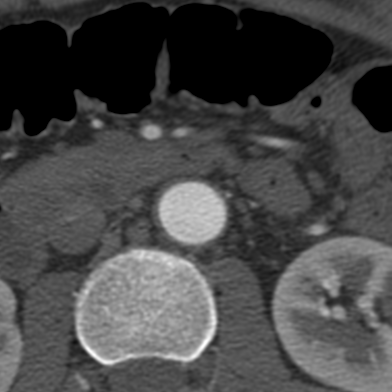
Transverse CT angiography image through the abdomen.
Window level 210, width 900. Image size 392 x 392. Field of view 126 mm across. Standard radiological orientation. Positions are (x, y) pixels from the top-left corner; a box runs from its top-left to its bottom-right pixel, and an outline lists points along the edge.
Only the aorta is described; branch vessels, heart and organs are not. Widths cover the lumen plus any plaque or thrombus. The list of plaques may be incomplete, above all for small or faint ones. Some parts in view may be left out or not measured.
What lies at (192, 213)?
Lumen of the abdominal aorta.
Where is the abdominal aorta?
(160, 184)-(226, 243).
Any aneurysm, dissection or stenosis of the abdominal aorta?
Not aneurysmal, dissected or narrowed.
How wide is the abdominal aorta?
Diameter about 20 mm.
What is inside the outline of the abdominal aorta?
Lumen: about 420 HU.